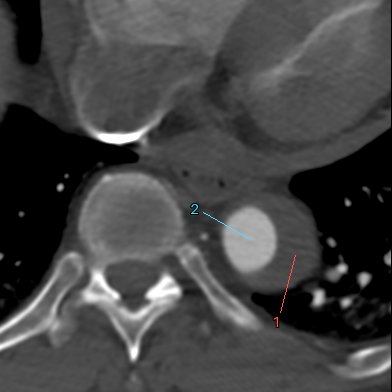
Transverse CT angiography image through the chest.
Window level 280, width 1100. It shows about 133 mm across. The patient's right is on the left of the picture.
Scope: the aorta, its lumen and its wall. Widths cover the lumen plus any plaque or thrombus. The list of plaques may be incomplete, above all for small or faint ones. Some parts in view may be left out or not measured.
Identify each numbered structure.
1. Wall thickening in the descending aorta.
2. Contrast-filled lumen of the descending aorta.
Non-enhancing wall thickening of the descending aorta.